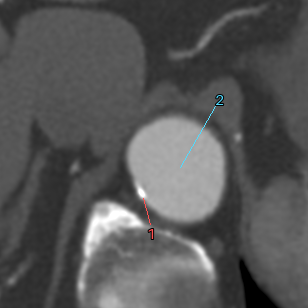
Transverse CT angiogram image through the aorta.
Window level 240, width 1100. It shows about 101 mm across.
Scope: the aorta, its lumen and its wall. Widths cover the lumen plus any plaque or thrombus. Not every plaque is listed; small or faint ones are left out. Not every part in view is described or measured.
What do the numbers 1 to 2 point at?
1. Wall calcification in the aorta.
2. Contrast-filled lumen of the aorta.
Mild dilatation of the aorta. Atherosclerosis, with calcified plaque.